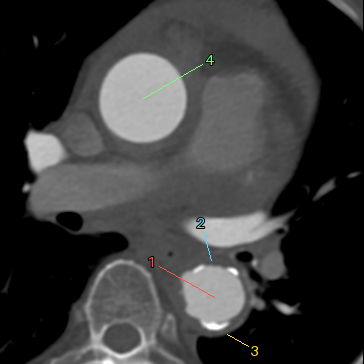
Transverse CT angiography image through the chest.
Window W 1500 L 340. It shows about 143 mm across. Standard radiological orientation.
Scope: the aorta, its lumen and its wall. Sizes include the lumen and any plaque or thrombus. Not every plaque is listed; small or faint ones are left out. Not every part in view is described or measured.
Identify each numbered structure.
1. Patent lumen of the descending aorta.
2. Non-calcified plaque or thrombus in the descending aorta.
3. Calcified plaque in the descending aorta.
4. Patent lumen of the ascending aorta.
Borderline calibre of the ascending aorta. Calcified plaque and non-calcified plaque or thrombus.